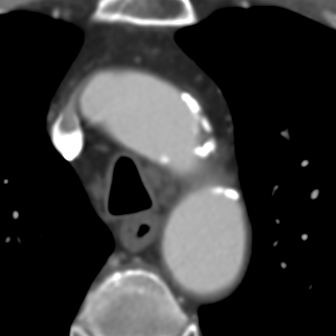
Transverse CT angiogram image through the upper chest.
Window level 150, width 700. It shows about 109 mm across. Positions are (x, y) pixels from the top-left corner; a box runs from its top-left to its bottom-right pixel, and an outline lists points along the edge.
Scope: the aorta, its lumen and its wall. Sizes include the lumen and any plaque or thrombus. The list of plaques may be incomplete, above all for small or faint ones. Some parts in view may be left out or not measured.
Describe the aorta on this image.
Aortic arch outline (102, 64) (153, 70) (185, 87) (201, 106) (214, 135) (216, 162) (243, 199) (249, 224) (243, 275) (221, 299) (191, 299) (163, 271) (157, 240) (176, 189) (160, 171) (118, 148) (79, 117) (74, 103) (77, 87): not aneurysmal, dissected or narrowed, seen along its length, about 30 mm in width. Wall calcification: (193, 101); (209, 146).